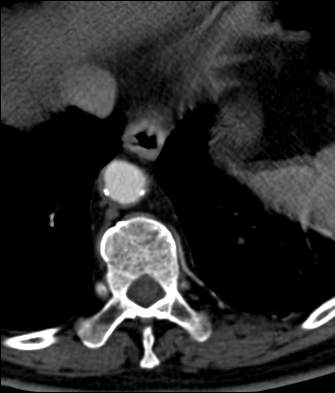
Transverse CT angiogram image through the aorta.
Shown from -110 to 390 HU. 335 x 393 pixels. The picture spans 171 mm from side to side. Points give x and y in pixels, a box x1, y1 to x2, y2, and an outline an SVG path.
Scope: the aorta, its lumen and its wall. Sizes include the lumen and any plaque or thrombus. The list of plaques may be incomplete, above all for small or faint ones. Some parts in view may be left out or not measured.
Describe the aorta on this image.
Aorta: outline M113 161L127 162L143 174L144 193L130 206H121L110 202L101 192L100 175Z
- finding: no aneurysm, dissection or stenosis
- size: 24 x 23 mm
- non-calcified wall material: (x=102, y=183), on the right side, near 40 HU
- wall calcification: (x=106, y=192), along the right posterior wall; (x=141, y=192), on the left side